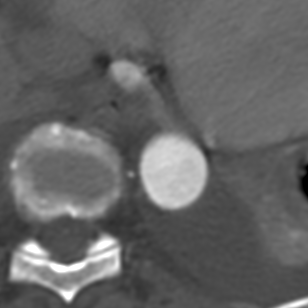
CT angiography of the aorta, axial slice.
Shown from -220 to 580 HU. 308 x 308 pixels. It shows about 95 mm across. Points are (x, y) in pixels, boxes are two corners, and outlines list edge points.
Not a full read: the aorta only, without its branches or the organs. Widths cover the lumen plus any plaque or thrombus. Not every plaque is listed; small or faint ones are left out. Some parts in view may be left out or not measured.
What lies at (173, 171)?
Lumen of the aorta.
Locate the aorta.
(142, 136)-(206, 207).
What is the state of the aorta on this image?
Single lumen, without aneurysm or stenosis.
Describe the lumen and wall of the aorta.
Lumen: near 400 HU.
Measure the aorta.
Measuring 23 by 20 mm.